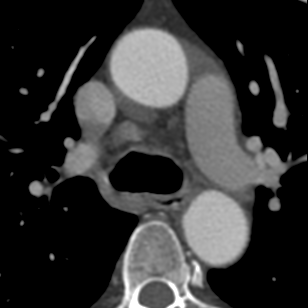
CT angiogram of the chest, axial slice.
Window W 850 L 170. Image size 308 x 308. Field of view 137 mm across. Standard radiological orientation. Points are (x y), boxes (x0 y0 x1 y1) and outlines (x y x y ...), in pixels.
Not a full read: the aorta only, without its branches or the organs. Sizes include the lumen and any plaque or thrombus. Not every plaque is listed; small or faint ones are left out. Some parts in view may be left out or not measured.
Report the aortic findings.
Ascending aorta: (111 29 186 104)
- finding: no aneurysm, dissection or stenosis
- size: diameter about 34 mm
Descending aorta: (183 191 245 264)
- finding: single lumen, without aneurysm or stenosis
- size: about 30 mm across